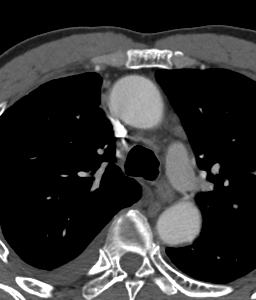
Axial CT angiography image of the chest.
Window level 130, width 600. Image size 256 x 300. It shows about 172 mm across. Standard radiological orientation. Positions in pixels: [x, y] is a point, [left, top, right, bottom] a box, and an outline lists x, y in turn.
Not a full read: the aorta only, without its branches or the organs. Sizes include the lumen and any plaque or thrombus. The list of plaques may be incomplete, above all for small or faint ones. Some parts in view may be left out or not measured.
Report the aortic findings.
Ascending aorta [108, 75, 162, 128]: borderline calibre; not dissected or narrowed, about 37 mm across.
Descending thoracic aorta [157, 199, 199, 244]: single lumen, without aneurysm or stenosis, about 29 mm across.